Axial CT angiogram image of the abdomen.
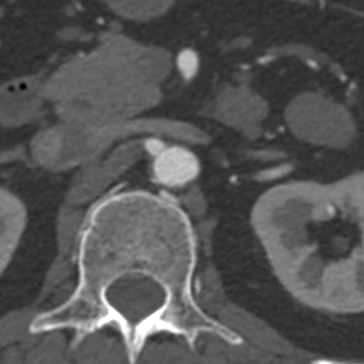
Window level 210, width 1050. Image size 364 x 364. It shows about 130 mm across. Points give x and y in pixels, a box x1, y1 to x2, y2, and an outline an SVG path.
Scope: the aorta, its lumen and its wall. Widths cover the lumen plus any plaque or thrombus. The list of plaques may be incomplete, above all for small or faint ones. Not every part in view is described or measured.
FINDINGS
Abdominal aorta x1=149 y1=144 x2=197 y2=186: not aneurysmal, dissected or narrowed, measuring 18 by 15 mm. Lumen: about 450 HU.
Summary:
No aneurysm, dissection or stenosis here.